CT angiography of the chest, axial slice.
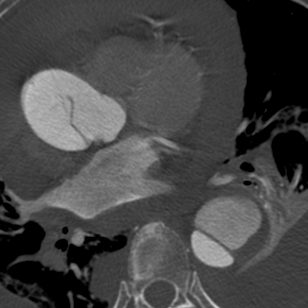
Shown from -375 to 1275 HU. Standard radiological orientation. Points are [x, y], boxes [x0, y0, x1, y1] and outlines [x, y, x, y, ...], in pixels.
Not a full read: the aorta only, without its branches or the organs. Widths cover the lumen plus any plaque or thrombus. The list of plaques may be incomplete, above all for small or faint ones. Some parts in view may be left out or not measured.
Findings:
Proximal ascending aorta [19, 69, 124, 151]: dissection. True lumen: [97, 116], on the left side. False lumen: [46, 110], on the right side, about 700 HU.
Descending aorta [190, 192, 266, 268]: dissection. True lumen: outline [197, 224, 204, 229, 203, 233, 217, 241, 222, 249, 230, 252, 234, 258, 232, 263, 222, 268, 210, 266, 194, 254, 190, 236, 194, 230, 198, 229], along the right posterior wall. False lumen: outline [219, 197, 249, 199, 257, 205, 261, 217, 260, 226, 256, 231, 239, 248, 232, 251, 194, 220, 203, 205], along the anterior wall, near 410 HU. Non-calcified plaque or thrombus: [232, 194], on the anterior side; outline [262, 218, 266, 220, 266, 236, 263, 243, 250, 256, 236, 261, 232, 252, 239, 249, 257, 231, 261, 226], along the left posterior wall.
Impression:
Dissection of the proximal ascending aorta and descending aorta. The ascending aorta is involved: Stanford type A.